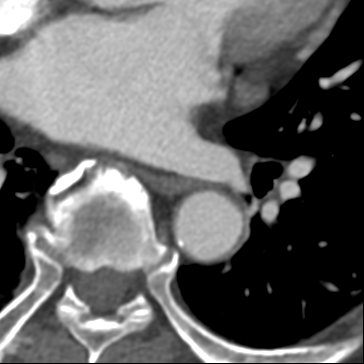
Axial CT angiogram image of the chest.
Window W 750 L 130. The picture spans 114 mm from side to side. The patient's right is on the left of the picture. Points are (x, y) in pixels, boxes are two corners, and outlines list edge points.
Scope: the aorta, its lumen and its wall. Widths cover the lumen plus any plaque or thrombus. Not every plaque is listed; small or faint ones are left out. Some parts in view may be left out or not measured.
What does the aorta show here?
[{"segment": "descending aorta", "location": "(176, 193)-(250, 259)", "finding": "no aneurysm, dissection or stenosis", "size": "24 x 21 mm", "non-calcified plaque or thrombus": "outline (245, 219) (250, 224) (250, 235) (235, 254) (228, 256) (226, 253) (240, 235), along the left wall, about 80 HU", "wall calcification": "(181, 243), on the right posterior side"}]